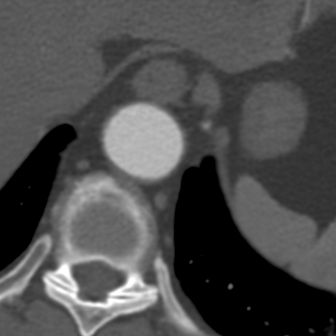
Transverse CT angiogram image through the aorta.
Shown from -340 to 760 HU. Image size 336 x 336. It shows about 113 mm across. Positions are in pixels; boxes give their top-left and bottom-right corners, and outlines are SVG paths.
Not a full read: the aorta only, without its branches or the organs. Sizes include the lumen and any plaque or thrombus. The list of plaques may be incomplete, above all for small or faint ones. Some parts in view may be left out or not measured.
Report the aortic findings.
Aorta: outline M136 103L153 105L163 111L176 124L182 137V152L176 164L158 178H142L126 172L105 149V128L109 120L120 109Z
- finding: single lumen, without aneurysm or stenosis
- size: measuring 27 by 24 mm
- lumen: about 440 HU